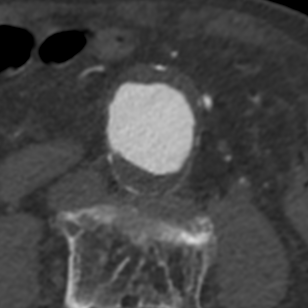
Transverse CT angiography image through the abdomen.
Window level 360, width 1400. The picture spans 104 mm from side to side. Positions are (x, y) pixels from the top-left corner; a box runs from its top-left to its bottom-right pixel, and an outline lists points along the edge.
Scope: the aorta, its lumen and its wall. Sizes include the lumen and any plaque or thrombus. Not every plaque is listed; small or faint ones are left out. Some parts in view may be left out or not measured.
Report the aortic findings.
Abdominal aorta: outline (140, 68) (169, 68) (181, 74) (199, 98) (201, 137) (193, 151) (193, 169) (182, 184) (164, 194) (136, 192) (126, 186) (106, 162) (110, 148) (108, 106) (118, 84)
- finding: aneurysmal dilatation
- size: short axis about 32 mm (oblique cut)
- contrast-filled lumen: outline (128, 82) (166, 83) (185, 96) (195, 123) (191, 149) (178, 170) (154, 174) (110, 148) (108, 106) (118, 88), near 680 HU
- non-calcified plaque or thrombus: outline (114, 153) (154, 175) (178, 171) (188, 156) (193, 158) (193, 169) (184, 182) (178, 180) (164, 194) (140, 194) (114, 174), along the posterior wall; outline (140, 68) (150, 68) (153, 74) (169, 68) (193, 86) (201, 114) (199, 140) (194, 139) (196, 120) (186, 96) (166, 82) (126, 79) (128, 74), along the left anterior wall